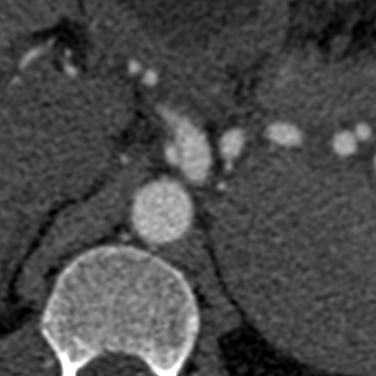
Transverse CT angiography image through the abdomen.
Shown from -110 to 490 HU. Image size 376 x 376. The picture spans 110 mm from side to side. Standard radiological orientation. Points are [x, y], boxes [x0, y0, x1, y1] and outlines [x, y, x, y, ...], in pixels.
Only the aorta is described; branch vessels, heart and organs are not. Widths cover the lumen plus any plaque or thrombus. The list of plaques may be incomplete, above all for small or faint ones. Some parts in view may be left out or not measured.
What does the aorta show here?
[{"segment": "abdominal aorta", "location": "[132, 182, 191, 243]", "finding": "no aneurysm, dissection or stenosis", "size": "diameter about 18 mm", "patent lumen": "near 280 HU"}]